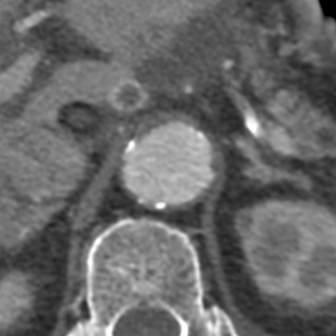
CT angiography of the aorta, axial slice.
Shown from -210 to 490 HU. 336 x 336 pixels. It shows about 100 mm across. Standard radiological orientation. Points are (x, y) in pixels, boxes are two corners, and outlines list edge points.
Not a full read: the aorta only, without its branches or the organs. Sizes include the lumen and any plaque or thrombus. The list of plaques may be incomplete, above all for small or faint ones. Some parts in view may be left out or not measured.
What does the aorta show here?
Aorta (123, 122)-(212, 207): mild dilatation, measuring 28 by 24 mm. Calcified plaque: (131, 144), along the right anterior wall; (160, 205), on the posterior side; (200, 135), along the left anterior wall.